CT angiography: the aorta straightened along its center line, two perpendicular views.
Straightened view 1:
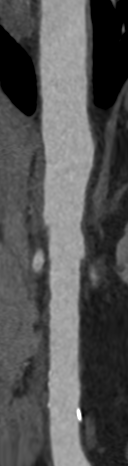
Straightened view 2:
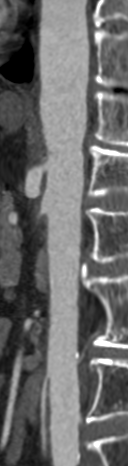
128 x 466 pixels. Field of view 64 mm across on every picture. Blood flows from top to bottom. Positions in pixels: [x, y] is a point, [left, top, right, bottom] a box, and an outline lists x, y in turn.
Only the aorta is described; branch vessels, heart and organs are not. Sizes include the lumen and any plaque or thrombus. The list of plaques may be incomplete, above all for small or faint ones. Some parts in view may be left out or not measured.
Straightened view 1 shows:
Aorta from the descending thoracic part to the abdominal part [39, 0, 93, 465]: not aneurysmal, dissected or narrowed, up to about 26 mm wide on this picture. Non-calcified plaque or thrombus: [89, 39], near 70 HU. Calcified plaque: [78, 414].
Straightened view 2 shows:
Aorta from the descending thoracic part to the abdominal part [37, 0, 89, 465]: single lumen, without aneurysm or stenosis, up to about 25 mm wide on this picture. Calcified plaque: [76, 355].
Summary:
No aneurysm, dissection or stenosis here. Atherosclerosis, with calcified plaque and non-calcified plaque or thrombus.